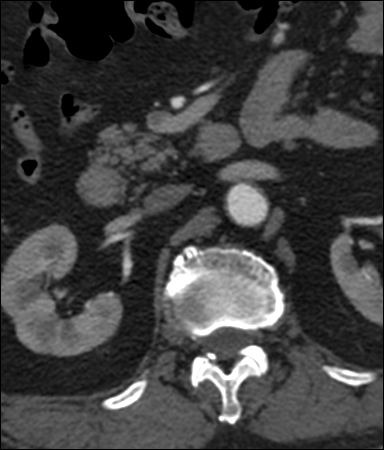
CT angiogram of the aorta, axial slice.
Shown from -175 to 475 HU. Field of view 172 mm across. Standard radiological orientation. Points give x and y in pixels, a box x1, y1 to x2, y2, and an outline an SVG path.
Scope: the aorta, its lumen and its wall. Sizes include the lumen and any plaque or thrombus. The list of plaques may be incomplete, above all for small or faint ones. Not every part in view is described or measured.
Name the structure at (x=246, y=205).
Lumen of the aorta.
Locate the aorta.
Outline M242 183H255L266 194V209L258 221H239L230 211V193Z.
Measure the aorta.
Diameter about 17 mm.
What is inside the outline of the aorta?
Lumen: about 290 HU. Non-calcified plaque or thrombus: (x=257, y=188), along the left anterior wall.
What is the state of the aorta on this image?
No aneurysm, dissection or stenosis.